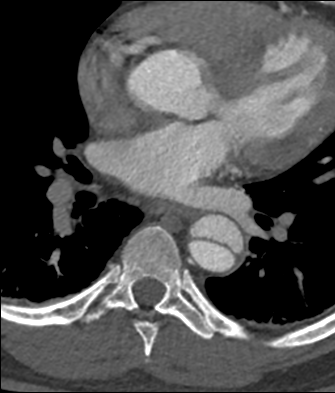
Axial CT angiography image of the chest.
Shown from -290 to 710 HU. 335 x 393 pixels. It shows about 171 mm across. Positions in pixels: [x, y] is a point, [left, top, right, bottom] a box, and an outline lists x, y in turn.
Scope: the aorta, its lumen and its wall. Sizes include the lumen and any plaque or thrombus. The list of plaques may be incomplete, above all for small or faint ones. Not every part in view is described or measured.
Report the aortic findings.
Descending thoracic aorta outline [207, 215, 220, 215, 232, 221, 243, 240, 243, 248, 236, 254, 233, 264, 227, 269, 206, 269, 200, 266, 191, 255, 189, 249, 191, 227, 201, 217]: dissection, diameter about 28 mm. True lumen: outline [193, 240, 208, 241, 223, 246, 235, 258, 233, 264, 223, 270, 210, 270, 200, 266, 194, 260, 189, 249, 189, 244], along the posterior wall, near 420 HU. False lumen: [218, 228], on the anterior side, near 360 HU.